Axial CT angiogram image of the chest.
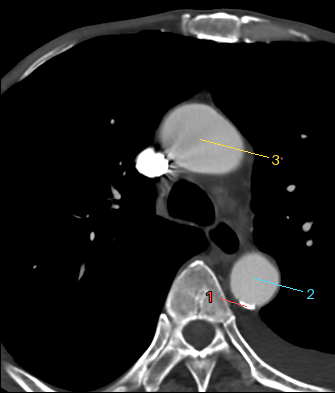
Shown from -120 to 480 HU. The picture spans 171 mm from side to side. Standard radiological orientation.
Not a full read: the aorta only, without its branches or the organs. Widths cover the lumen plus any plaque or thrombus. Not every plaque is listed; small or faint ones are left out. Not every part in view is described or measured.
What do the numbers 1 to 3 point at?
1. Wall calcification in the descending aorta.
2. Patent lumen of the descending aorta.
3. Patent lumen of the ascending aorta.
Borderline calibre of the ascending aorta. Atherosclerosis, with aortic wall calcification.